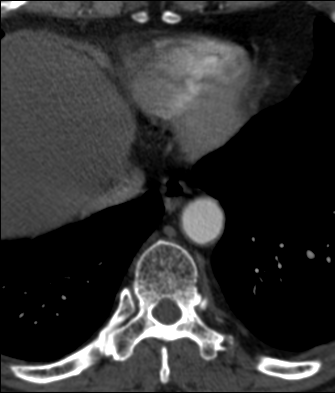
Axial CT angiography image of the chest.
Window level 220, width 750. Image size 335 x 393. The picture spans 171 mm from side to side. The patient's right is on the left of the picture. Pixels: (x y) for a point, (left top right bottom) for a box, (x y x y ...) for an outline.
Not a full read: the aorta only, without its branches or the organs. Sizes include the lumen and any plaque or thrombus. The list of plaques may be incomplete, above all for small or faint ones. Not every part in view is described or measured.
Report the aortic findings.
[{"segment": "descending thoracic aorta", "location": "(178 199 222 245)", "finding": "not aneurysmal, dissected or narrowed", "size": "about 23 mm across", "patent lumen": "near 320 HU"}]